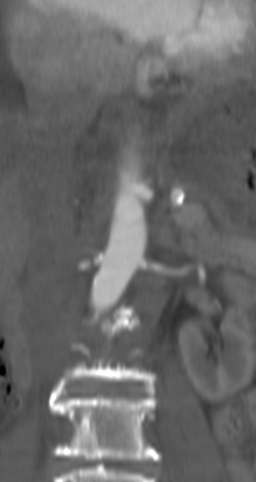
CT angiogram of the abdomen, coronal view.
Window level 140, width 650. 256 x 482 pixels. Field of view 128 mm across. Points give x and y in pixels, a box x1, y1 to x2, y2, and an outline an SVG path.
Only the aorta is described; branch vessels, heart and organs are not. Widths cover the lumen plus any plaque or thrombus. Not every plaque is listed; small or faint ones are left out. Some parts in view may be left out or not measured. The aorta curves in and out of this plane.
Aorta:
Abdominal aorta outline M123 173H135L141 183L154 191L150 199H143L141 202L145 235L142 257L146 263L144 266L135 268L118 299L108 307H103L102 304H93V278L100 269L97 258L108 247Z: no aneurysm, dissection or stenosis, only partly in this plane.
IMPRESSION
No aneurysm, dissection or stenosis here.